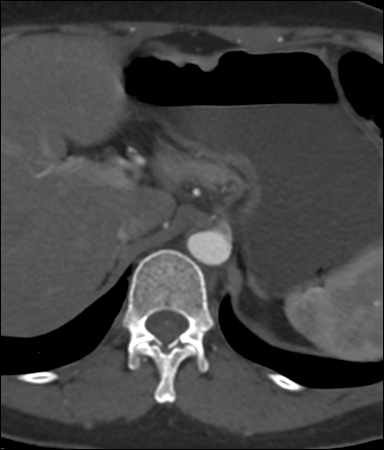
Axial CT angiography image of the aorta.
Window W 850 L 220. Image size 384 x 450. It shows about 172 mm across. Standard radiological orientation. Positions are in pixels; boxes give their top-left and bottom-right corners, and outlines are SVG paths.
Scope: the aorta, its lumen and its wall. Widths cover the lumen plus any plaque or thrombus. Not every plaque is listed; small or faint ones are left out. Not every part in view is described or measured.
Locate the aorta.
Outline M209 231L220 233L228 243L227 257L219 263H207L189 248V239L192 236Z.
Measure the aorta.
Short axis about 14 mm (oblique cut).
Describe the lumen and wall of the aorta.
Lumen: about 390 HU.
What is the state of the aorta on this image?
Single lumen, without aneurysm or stenosis.